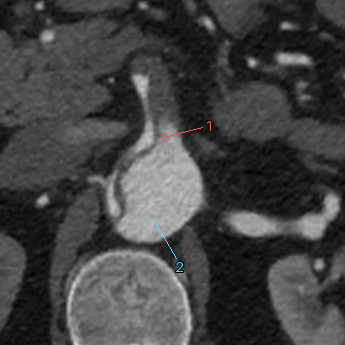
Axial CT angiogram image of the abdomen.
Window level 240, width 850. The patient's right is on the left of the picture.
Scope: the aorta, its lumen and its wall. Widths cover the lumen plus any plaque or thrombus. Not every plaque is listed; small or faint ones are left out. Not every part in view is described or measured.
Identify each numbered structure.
1. True lumen of the abdominal aorta.
2. False lumen of the abdominal aorta.
Dissection of the abdominal aorta.